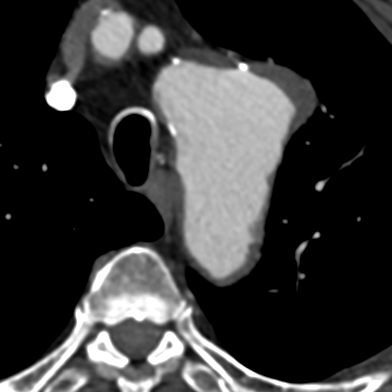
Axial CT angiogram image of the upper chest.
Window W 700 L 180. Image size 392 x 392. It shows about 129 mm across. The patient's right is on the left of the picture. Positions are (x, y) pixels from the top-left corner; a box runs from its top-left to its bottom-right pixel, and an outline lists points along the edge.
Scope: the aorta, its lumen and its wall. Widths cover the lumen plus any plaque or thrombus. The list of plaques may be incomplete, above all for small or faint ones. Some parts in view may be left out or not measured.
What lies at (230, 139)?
Patent lumen of the aortic arch.
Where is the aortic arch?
(150, 48)-(314, 286).
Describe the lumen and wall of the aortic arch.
Patent lumen: (230, 139), about 330 HU. Non-calcified plaque or thrombus: outline (181, 48) (205, 48) (223, 58) (227, 52) (233, 52) (234, 57) (230, 68) (204, 66) (182, 59) (178, 55); outline (257, 221) (263, 222) (259, 257) (240, 278) (216, 286) (214, 279) (223, 279) (243, 265) (248, 246) (254, 240) (252, 230); outline (267, 62) (285, 67) (305, 81) (314, 94) (314, 108) (293, 131) (288, 130) (294, 114) (292, 101) (275, 82) (258, 76) (253, 68) (254, 64). Calcified plaque: (173, 131); (243, 66).
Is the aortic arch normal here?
Aneurysmal dilatation.
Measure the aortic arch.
Seen along its length, about 40 mm in width.